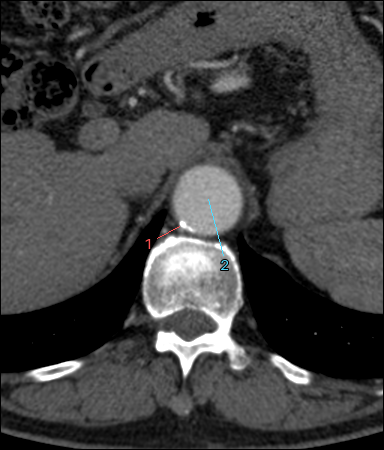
CT angiography of the aorta, axial slice.
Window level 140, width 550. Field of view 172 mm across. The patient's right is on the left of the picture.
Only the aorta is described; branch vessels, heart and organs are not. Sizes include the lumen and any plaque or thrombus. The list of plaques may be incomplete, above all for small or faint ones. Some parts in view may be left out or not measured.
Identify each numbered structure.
1. Wall calcification in the aorta.
2. Patent lumen of the aorta.
Mild dilatation of the aorta. Atherosclerosis, with aortic wall calcification.